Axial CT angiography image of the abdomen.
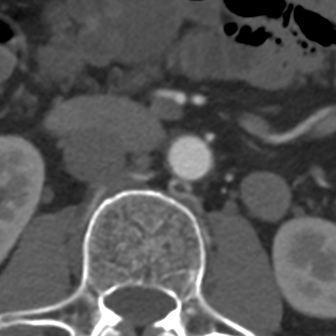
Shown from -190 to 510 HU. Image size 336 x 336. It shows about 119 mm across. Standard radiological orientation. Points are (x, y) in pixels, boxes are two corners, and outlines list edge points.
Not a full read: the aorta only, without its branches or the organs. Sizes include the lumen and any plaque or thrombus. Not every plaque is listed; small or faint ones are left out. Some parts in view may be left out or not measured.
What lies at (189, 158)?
Lumen of the abdominal aorta.
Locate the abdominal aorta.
(170, 138)-(209, 179).
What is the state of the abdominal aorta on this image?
Single lumen, without aneurysm or stenosis.
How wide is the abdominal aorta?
Diameter about 15 mm.
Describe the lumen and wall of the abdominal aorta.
Lumen: near 290 HU.